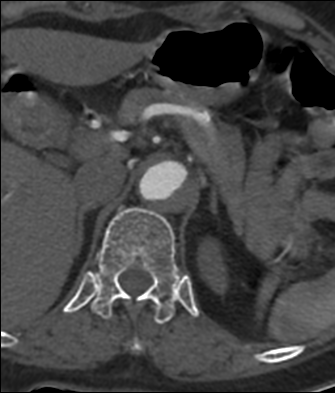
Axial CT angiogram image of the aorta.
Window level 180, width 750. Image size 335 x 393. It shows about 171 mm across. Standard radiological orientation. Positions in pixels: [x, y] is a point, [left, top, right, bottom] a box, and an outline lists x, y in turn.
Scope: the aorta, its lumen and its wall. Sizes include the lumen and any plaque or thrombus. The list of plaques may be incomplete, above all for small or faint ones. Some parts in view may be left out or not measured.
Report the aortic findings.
Aorta: outline [161, 161, 178, 162, 185, 168, 192, 181, 189, 198, 174, 209, 157, 206, 140, 193, 141, 177, 150, 166]
- finding: dissection, with two lumens
- size: diameter about 26 mm
- true lumen: outline [161, 161, 178, 162, 185, 168, 185, 176, 180, 185, 164, 198, 145, 199, 139, 188, 141, 177, 150, 166], on the right anterior side
- false lumen: outline [186, 175, 189, 175, 192, 181, 192, 191, 181, 206, 164, 209, 152, 201, 167, 197, 181, 185], along the left posterior wall, about 60 HU